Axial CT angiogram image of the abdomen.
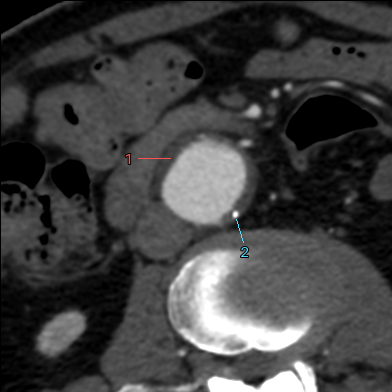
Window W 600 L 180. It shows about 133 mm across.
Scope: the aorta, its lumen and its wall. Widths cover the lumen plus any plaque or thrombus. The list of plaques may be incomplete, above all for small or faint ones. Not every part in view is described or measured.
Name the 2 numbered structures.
1. Non-calcified plaque or thrombus in the abdominal aorta.
2. Calcified plaque in the abdominal aorta.
Aneurysm of the abdominal aorta. Calcified plaque and non-calcified plaque or thrombus.